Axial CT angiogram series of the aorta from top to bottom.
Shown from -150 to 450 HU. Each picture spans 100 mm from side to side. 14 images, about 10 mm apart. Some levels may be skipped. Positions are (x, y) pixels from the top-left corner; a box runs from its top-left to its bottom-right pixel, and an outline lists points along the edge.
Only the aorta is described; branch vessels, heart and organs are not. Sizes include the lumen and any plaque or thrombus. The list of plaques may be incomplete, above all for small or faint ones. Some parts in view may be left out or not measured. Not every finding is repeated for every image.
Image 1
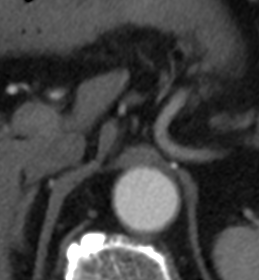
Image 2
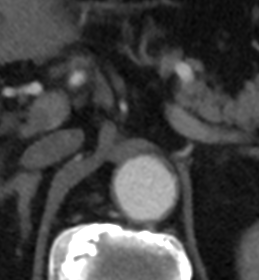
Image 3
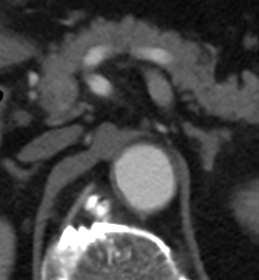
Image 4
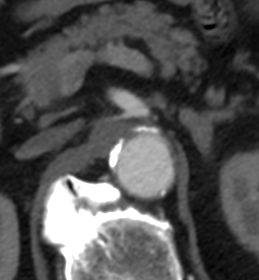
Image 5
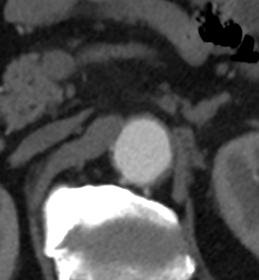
Image 4. Abdominal aorta outline (139, 126) (152, 128) (167, 150) (171, 177) (162, 194) (132, 193) (109, 166) (111, 151) (117, 145) (126, 145) (132, 140): not aneurysmal, dissected or narrowed, diameter about 25 mm. Wall calcification: (113, 161), on the right side.
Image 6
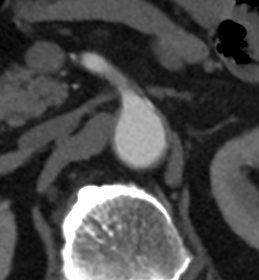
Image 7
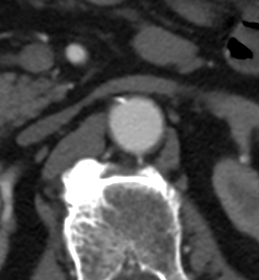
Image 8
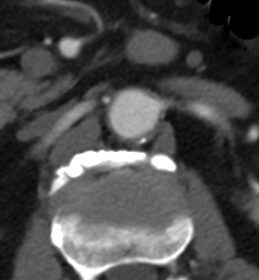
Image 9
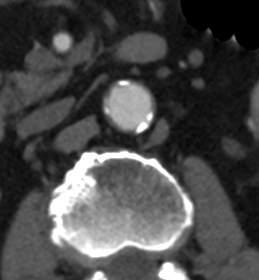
Image 8. Abdominal aorta outline (126, 91) (137, 91) (152, 104) (152, 125) (143, 142) (135, 142) (129, 136) (120, 134) (111, 120) (115, 100): not aneurysmal, dissected or narrowed, 20 x 16 mm.
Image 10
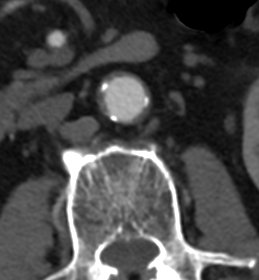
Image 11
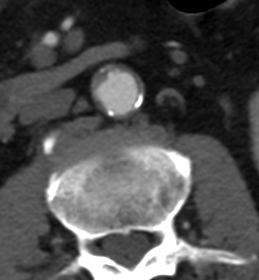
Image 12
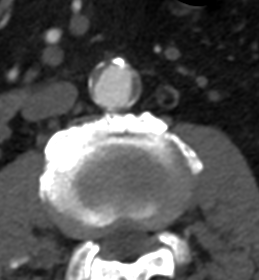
Image 10. Abdominal aorta outline (115, 79) (132, 79) (141, 86) (143, 104) (131, 118) (113, 118) (109, 114) (102, 85): no aneurysm, dissection or stenosis, about 16 mm across. Wall calcification: (104, 86), on the right anterior side.
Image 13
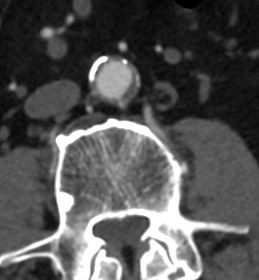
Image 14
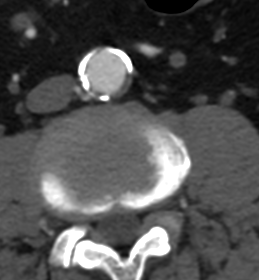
Image 14. Abdominal aorta outline (98, 48) (119, 50) (131, 64) (131, 71) (110, 92) (86, 89) (78, 76) (80, 62) (87, 53): not aneurysmal, dissected or narrowed, measuring 21 by 17 mm. Lumen: (105, 74). Wall calcification: (82, 67), along the right wall; (125, 58), along the left anterior wall.
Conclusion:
Mild dilatation of the aorta, seen on image 3. No dissection or stenosis on these images. Atherosclerosis, with calcified plaque and non-calcified plaque or thrombus.